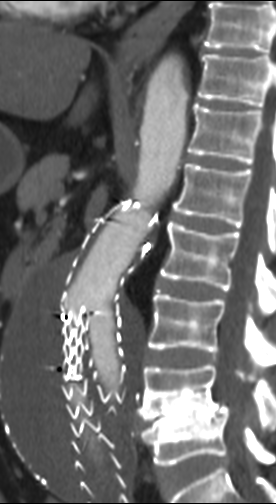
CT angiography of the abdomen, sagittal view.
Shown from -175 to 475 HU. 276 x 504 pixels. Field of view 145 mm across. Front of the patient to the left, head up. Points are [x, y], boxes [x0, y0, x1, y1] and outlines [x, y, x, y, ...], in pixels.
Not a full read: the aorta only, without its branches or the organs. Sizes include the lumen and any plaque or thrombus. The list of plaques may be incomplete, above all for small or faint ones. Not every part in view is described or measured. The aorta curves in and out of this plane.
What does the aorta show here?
Abdominal aorta outline [166, 59, 186, 73, 180, 77, 188, 93, 185, 137, 174, 177, 146, 205, 155, 239, 142, 245, 147, 247, 142, 258, 130, 266, 99, 221, 139, 205, 132, 191, 140, 150, 131, 143, 141, 139, 138, 116, 144, 115, 148, 83]: no dissection or stenosis seen; the true width is hard to judge on this cut, up to about 24 mm wide on this picture. Non-calcified wall material: outline [137, 247, 141, 248, 141, 258, 132, 265, 129, 261]; outline [151, 228, 154, 229, 155, 238, 143, 241, 142, 238]. A stent is in place; its struts show as bright spots around the lumen.
Abdominal aorta [0, 221, 144, 502]: aneurysmal, greatest width here about 73 mm. Patent lumen: [97, 277]; [97, 452]. Non-calcified wall material: [34, 399]; [124, 272]. Wall calcification: [6, 427]; [43, 481]. Bright stent struts ring the lumen.